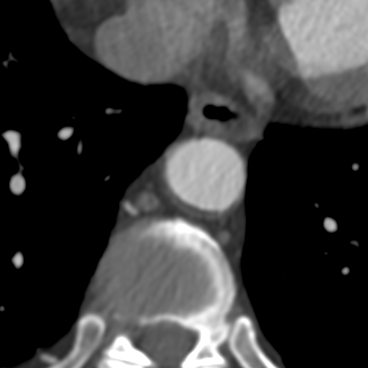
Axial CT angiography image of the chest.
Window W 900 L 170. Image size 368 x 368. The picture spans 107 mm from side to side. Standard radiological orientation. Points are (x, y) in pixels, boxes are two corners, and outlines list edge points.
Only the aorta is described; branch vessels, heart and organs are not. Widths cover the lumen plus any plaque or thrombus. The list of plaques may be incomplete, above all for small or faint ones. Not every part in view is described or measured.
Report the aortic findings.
Descending thoracic aorta: (167, 139)-(242, 210)
- finding: not aneurysmal, dissected or narrowed
- size: about 22 mm across
- patent lumen: near 360 HU